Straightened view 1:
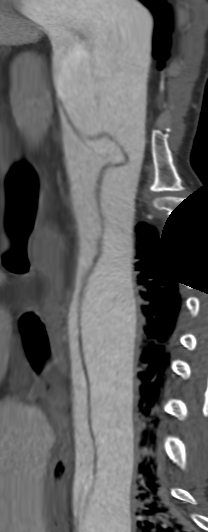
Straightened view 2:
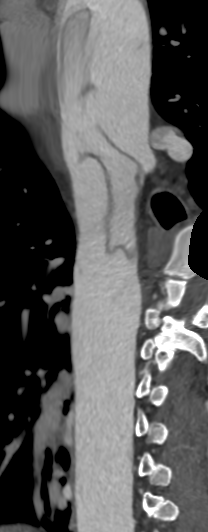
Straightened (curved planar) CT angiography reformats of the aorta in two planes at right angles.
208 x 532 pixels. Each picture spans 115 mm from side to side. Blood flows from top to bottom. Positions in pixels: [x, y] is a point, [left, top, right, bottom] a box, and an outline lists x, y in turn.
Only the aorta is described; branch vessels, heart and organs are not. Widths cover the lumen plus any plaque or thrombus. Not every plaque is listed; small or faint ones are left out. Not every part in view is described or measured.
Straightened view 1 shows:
Aorta from the ascending part to the descending thoracic part outline [69, 0, 135, 0, 151, 19, 143, 151, 130, 227, 136, 320, 131, 369, 129, 531, 79, 531, 73, 519, 77, 446, 69, 312, 82, 238, 63, 136, 63, 104, 54, 79, 52, 39, 33, 21]: dissection, greatest width here about 53 mm. Lumen: [81, 157]; [89, 233]; [105, 90].
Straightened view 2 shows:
Aorta from the ascending part to the descending thoracic part outline [61, 0, 138, 0, 148, 32, 146, 140, 153, 165, 134, 189, 134, 241, 129, 252, 129, 259, 135, 260, 140, 295, 131, 414, 130, 515, 134, 531, 78, 531, 77, 525, 72, 525, 77, 520, 72, 519, 77, 512, 72, 316, 81, 230, 62, 140, 57, 63]: dissected, though this cut is not the best view of it, up to about 50 mm wide on this picture. Lumen: [107, 283]; [122, 175].
Summary:
Dissection of the ascending aorta, aortic arch and descending thoracic aorta. Stanford type A dissection, since it involves the ascending aorta.